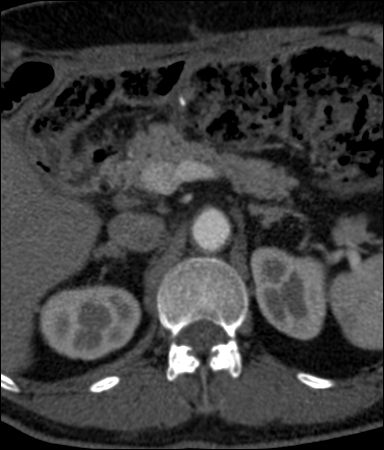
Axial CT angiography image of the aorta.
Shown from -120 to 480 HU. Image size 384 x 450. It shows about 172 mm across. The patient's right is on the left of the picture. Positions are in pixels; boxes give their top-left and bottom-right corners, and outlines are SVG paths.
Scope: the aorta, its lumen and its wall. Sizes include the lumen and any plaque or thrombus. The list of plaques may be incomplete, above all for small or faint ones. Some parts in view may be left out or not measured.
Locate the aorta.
Outline M203 210L221 212L230 222V237L221 248L202 249L191 238L192 219Z.
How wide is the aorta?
About 18 mm across.
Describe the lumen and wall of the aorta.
Contrast-filled lumen: near 280 HU.
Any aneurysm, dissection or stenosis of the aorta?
Single lumen, without aneurysm or stenosis.